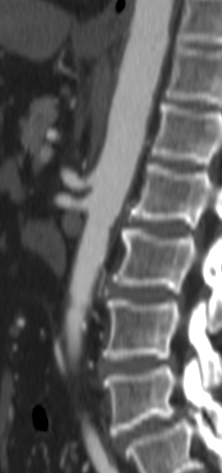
Sagittal CT angiography reformat of the abdominal aorta.
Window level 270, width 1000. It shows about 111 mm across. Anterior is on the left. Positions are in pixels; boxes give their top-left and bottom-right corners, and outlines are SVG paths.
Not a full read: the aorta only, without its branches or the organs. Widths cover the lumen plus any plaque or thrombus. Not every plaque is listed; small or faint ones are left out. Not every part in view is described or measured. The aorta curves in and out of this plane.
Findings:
Aorta from the descending thoracic part to the abdominal part outline M135 0L178 2L153 112L145 121L148 140L109 226L113 244L98 269L93 309L83 314L86 324L72 352L64 298Z: no aneurysm, dissection or stenosis, up to about 22 mm wide on this picture. Non-calcified wall material: (x=67, y=301); (x=111, y=241); (x=123, y=48).
Left iliac artery outline M84 438H99L109 455L114 458L116 464L105 468L108 472H96L92 467V459L85 447Z: not aneurysmal, dissected or narrowed. Lumen: outline M87 438H98L110 464L109 467L96 468L86 444Z, near 410 HU.
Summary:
No aneurysm, dissection or stenosis here. Atherosclerosis, with non-calcified plaque or thrombus.